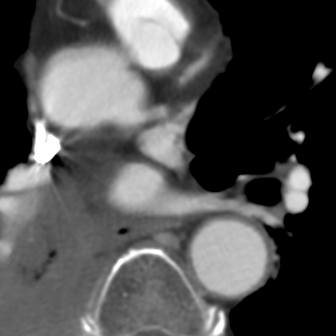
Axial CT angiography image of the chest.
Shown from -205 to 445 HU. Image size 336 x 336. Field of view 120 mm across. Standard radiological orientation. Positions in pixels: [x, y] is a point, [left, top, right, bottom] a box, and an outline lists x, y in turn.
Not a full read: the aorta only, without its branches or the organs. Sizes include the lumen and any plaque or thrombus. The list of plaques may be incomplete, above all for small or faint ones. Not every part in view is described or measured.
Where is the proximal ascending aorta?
[42, 49, 142, 127].
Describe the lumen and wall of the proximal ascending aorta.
Contrast-filled lumen: near 300 HU.
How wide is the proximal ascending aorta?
Short axis about 28 mm (oblique cut).
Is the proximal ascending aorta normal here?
Not aneurysmal, dissected or narrowed.
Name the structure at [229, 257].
Contrast-filled lumen of the descending thoracic aorta.
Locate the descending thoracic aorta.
[192, 220, 266, 294].
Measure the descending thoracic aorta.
27 x 26 mm.
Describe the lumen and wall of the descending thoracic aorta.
Contrast-filled lumen: about 270 HU.
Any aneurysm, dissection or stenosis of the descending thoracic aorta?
Single lumen, without aneurysm or stenosis.